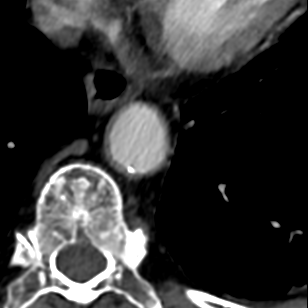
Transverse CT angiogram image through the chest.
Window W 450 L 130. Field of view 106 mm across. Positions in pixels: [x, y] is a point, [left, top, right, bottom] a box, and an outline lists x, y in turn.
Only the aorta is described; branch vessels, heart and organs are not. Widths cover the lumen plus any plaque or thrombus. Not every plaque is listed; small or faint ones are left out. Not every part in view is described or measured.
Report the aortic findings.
Descending aorta [105, 102, 170, 176]: no aneurysm, dissection or stenosis, measuring 26 by 23 mm. Lumen: [138, 138]. Non-calcified wall material: [111, 124], on the right anterior side; [116, 165], on the right posterior side. Wall calcification: [130, 169], on the posterior side.